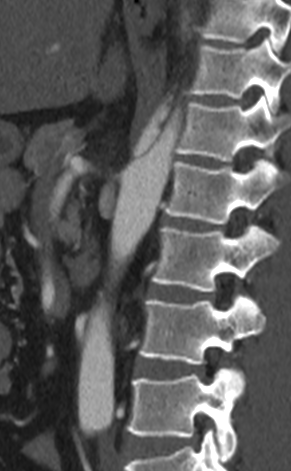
CT angiogram of the abdomen, sagittal view.
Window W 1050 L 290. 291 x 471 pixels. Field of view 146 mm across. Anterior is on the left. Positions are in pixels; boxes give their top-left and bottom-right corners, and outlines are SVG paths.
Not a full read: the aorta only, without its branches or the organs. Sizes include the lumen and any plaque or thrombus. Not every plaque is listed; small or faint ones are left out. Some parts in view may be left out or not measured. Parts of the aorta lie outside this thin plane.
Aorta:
Abdominal aorta outline M160 106H169L167 112L177 115L178 130L173 150L170 152L171 158L166 180L150 223L137 210L119 198L120 174L135 158V146Z: dissected, with a true and a false lumen, greatest width here about 21 mm. True lumen: outline M173 114L177 115L175 122L177 132L169 154L171 158L166 180L150 221L119 198L120 174L135 159H139L152 148Z, near 420 HU. False lumen: (x=149, y=137), about 390 HU.
Abdominal aorta outline M118 198L149 221L138 243L124 258H115L112 250L113 220Z: not aneurysmal, dissected or narrowed, cut off-center by this plane.
Abdominal aorta outline M97 311L106 312L103 318L112 356V411L110 422L103 428H83L79 413L81 362L89 325Z: not aneurysmal, dissected or narrowed, greatest width here about 16 mm.
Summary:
Dissection of the abdominal aorta.